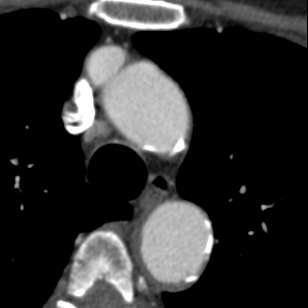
Transverse CT angiography image through the chest.
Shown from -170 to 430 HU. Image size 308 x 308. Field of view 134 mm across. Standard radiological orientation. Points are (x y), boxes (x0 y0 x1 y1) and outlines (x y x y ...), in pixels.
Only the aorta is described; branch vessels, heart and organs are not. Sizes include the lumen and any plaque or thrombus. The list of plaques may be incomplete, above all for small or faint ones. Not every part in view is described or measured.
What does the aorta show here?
Ascending aorta (88 48 187 152): no aneurysm, dissection or stenosis, cut lengthwise, about 30 mm wide. Wall calcification: (150 148); (178 147).
Descending thoracic aorta (141 202 211 281): wider than usual, about 33 mm across. Wall calcification: (189 279), along the left posterior wall; (210 242), along the left wall.